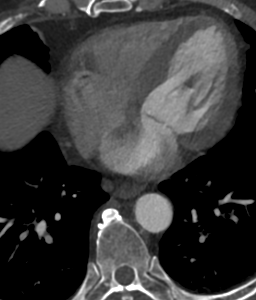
Axial CT angiogram image of the chest.
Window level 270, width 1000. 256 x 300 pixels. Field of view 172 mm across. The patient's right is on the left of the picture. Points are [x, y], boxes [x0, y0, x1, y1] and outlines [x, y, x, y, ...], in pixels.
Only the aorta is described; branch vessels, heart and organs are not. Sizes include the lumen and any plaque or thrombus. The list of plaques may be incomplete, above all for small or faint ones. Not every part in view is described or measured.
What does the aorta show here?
Descending aorta outline [145, 194, 158, 194, 165, 198, 171, 207, 170, 222, 164, 229, 158, 232, 152, 232, 145, 229, 136, 220, 136, 202]: not aneurysmal, dissected or narrowed, about 26 mm across.